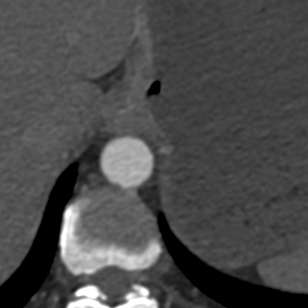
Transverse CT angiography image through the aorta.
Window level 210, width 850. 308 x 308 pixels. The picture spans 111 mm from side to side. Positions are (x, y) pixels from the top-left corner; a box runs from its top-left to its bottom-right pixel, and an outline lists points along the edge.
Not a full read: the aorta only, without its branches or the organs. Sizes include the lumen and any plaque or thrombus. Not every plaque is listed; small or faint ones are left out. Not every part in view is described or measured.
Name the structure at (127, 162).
Lumen of the aorta.
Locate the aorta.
(101, 137)-(152, 187).
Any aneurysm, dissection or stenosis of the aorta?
Normal.
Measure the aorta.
19 x 18 mm.
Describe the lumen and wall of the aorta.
Lumen: about 350 HU.